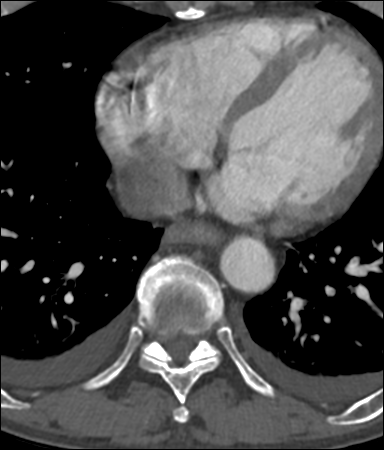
CT angiography of the chest, axial slice.
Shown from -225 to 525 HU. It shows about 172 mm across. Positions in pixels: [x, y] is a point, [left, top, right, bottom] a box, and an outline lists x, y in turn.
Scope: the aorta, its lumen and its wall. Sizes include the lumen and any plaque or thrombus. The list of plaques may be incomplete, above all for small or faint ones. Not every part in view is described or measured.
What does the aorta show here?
[{"segment": "descending thoracic aorta", "location": "outline [240, 239, 259, 242, 266, 249, 272, 263, 270, 280, 257, 290, 236, 287, 222, 269, 225, 251]", "finding": "no aneurysm, dissection or stenosis", "size": "diameter about 23 mm"}]